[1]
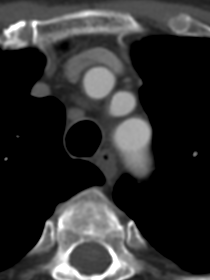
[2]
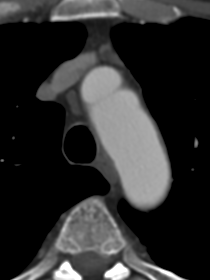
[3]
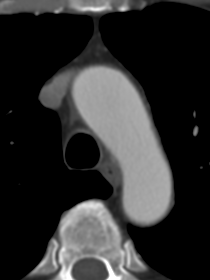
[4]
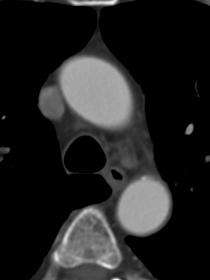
CT angiography of the aorta, axial stack going downward.
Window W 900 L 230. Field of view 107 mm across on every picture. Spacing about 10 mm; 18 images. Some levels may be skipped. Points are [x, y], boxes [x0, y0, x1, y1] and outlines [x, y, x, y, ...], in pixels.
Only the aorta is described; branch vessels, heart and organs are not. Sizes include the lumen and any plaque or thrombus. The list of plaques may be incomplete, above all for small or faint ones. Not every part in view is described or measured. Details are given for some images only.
Image 1. Aortic arch [114, 118, 150, 175]: not aneurysmal, dissected or narrowed, cut off-center by this plane.
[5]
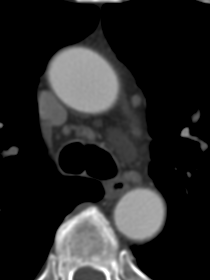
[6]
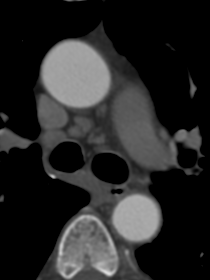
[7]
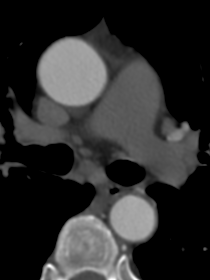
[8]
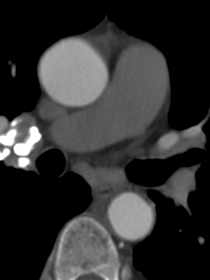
Image 5. Ascending aorta [48, 48, 118, 113]: not aneurysmal, dissected or narrowed, about 30 mm wide, cut at a slant. Descending thoracic aorta [114, 189, 164, 239]: single lumen, without aneurysm or stenosis, about 26 mm across.
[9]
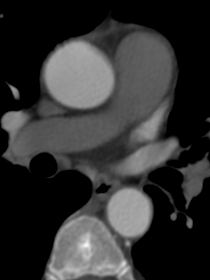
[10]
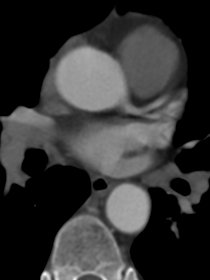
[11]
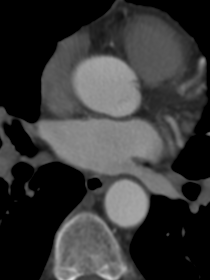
Image 11. Proximal ascending aorta [73, 56, 139, 115]: single lumen, without aneurysm or stenosis, about 29 mm wide, cut at a slant. Descending thoracic aorta [106, 179, 147, 226]: not aneurysmal, dissected or narrowed, 24 x 21 mm.
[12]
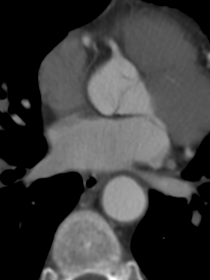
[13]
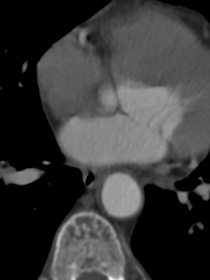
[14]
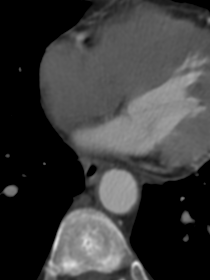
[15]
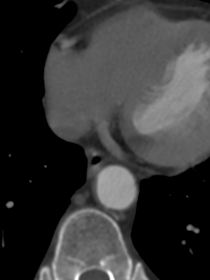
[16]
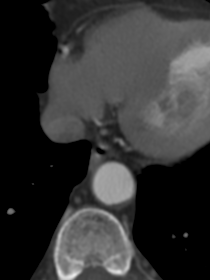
Image 16. Descending thoracic aorta [93, 162, 132, 203]: no aneurysm, dissection or stenosis, measuring 22 by 20 mm.
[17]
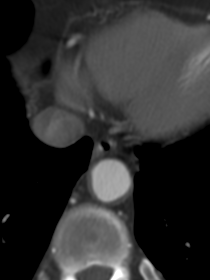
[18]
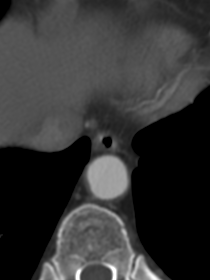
Image 17. Descending thoracic aorta [91, 161, 130, 201]: single lumen, without aneurysm or stenosis, 21 x 20 mm.
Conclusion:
No aneurysm, dissection or stenosis on these images.